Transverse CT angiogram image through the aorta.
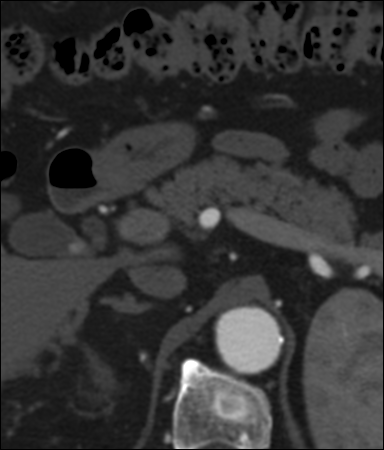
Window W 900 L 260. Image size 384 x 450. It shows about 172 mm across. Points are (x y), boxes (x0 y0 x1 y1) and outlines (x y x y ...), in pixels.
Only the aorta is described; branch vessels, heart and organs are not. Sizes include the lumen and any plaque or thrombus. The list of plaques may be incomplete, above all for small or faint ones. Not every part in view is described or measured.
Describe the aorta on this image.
[{"segment": "aorta", "location": "outline (240 308 263 309 275 320 282 336 275 360 257 372 238 372 229 366 219 353 216 326 226 311)", "finding": "mildly dilated", "size": "measuring 31 by 29 mm"}]